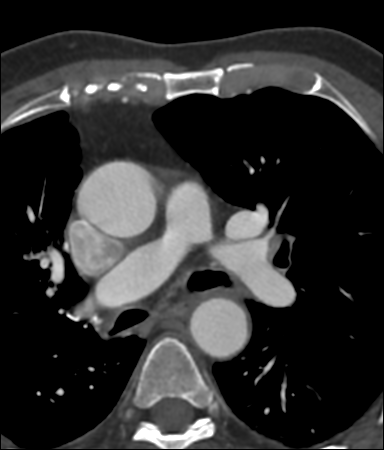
Transverse CT angiography image through the chest.
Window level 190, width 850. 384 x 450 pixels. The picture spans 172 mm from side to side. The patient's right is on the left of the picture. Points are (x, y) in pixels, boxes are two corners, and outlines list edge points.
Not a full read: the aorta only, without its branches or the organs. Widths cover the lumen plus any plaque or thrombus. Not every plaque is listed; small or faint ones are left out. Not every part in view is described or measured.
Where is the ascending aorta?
(78, 162)-(155, 237).
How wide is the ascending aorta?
Measuring 36 by 34 mm.
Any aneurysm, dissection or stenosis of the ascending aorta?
Borderline calibre; not dissected or narrowed.
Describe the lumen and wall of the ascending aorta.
Lumen: about 340 HU.
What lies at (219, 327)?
Lumen of the descending thoracic aorta.
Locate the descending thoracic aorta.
(191, 299)-(246, 356).
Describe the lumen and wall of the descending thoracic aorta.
Lumen: near 320 HU.
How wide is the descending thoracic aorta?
Measuring 27 by 25 mm.
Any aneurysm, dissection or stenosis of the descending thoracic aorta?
Not aneurysmal, dissected or narrowed.